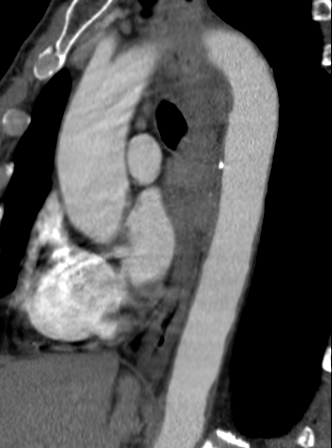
CT angiogram, oblique sagittal view along the aortic arch.
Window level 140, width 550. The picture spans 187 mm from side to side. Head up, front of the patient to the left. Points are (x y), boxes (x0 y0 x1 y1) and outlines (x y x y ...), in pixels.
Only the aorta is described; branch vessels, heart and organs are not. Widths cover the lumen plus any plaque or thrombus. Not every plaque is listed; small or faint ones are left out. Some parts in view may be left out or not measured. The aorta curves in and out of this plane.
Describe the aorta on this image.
Ascending aorta outline (148 45 154 47 156 59 126 122 126 203 122 207 119 229 112 237 91 237 71 221 65 209 57 161 60 135 84 76 100 73 122 53): borderline in width, below aneurysm size; no dissection or stenosis, up to about 38 mm wide on this picture.
Aorta from the arch to the diaphragm outline (220 30 243 38 264 61 275 91 276 126 247 270 205 398 200 436 192 447 154 447 219 215 223 173 217 167 225 158 223 134 234 99 228 77 208 57 205 36): no aneurysm, dissection or stenosis, cut off-center by this plane. Wall calcification: (221 165).